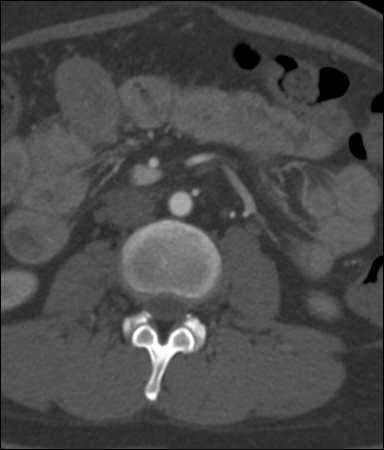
Transverse CT angiography image through the abdomen.
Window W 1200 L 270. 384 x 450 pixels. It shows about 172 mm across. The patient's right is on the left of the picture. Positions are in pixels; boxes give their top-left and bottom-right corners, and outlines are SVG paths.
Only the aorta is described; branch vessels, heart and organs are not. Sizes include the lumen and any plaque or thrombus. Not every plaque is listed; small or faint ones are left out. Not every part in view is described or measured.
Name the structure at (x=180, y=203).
Contrast-filled lumen of the abdominal aorta.
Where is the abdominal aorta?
Outline M177 192L187 194L191 200L189 211L183 215H177L170 208V199Z.
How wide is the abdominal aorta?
About 10 mm across.
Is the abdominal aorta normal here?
Unremarkable.
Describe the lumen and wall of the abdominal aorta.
Contrast-filled lumen: about 450 HU.